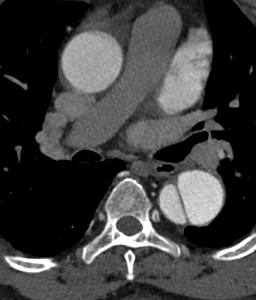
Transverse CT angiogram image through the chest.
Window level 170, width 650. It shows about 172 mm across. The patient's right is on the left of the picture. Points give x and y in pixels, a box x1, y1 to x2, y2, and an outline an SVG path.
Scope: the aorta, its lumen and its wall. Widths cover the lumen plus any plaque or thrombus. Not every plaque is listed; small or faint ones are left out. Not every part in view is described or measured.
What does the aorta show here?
[{"segment": "ascending aorta", "location": "outline M82 34L99 36L115 47L120 54L118 72L98 90L87 91L75 86L66 76L63 68V56L65 51L71 42Z", "finding": "slightly wide (borderline), with no dissection or stenosis", "size": "38 x 38 mm"},
{"segment": "descending aorta", "location": "outline M188 170H201L212 174L219 181L223 190V200L219 211L205 225H196L189 222L176 223L160 197V191L166 184L174 183L181 172Z", "finding": "dissected and aneurysmal", "size": "diameter about 40 mm", "true lumen": "outline M166 184H173L179 192L178 195L182 200L181 204L184 207L187 218L184 223H176L173 220L160 197V191Z, along the right wall", "false lumen": "(x=198, y=188), along the left anterior wall, about 350 HU"}]
The ascending aorta is spared here and on the rest of the scan: Stanford type B.